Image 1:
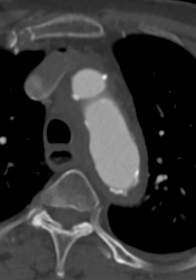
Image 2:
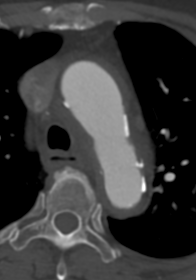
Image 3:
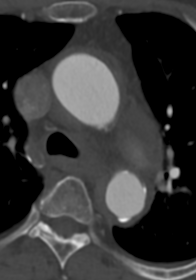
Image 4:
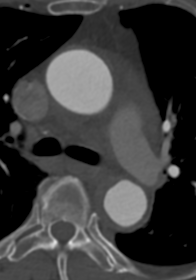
Axial CT angiogram series of the aorta from top to bottom.
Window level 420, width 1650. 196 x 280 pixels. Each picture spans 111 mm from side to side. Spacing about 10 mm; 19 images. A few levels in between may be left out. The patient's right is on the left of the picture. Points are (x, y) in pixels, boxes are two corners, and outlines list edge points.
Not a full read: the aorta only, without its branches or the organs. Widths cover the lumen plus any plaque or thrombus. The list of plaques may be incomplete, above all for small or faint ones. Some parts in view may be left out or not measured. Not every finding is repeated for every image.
Image 1. Aortic arch (71, 69)-(147, 203): single lumen, without aneurysm or stenosis, seen along its length, about 34 mm in width. Contrast-filled lumen: (114, 152). Non-calcified wall material: (90, 163); (134, 193). Wall calcification: (76, 96); (136, 173).
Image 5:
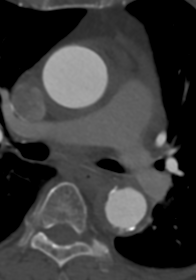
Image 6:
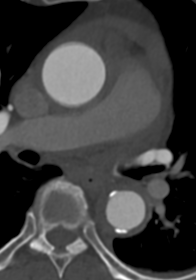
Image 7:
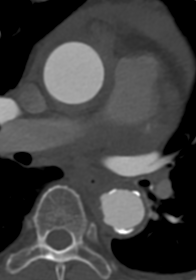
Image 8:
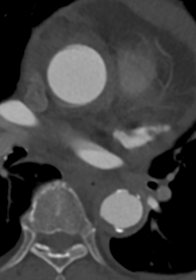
Image 7. Ascending aorta (43, 42)-(103, 103): borderline in width, below aneurysm size; no dissection or stenosis, about 35 mm across. Descending thoracic aorta (97, 182)-(146, 237): not aneurysmal, dissected or narrowed, about 30 mm across. Contrast-filled lumen: (123, 211). Non-calcified wall material: (123, 185), along the anterior wall; (142, 223), on the left side. Wall calcification: (113, 191), along the right anterior wall; (122, 231), along the posterior wall; (137, 193), on the left anterior side.
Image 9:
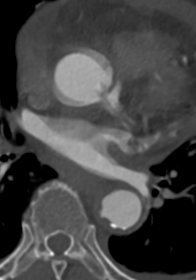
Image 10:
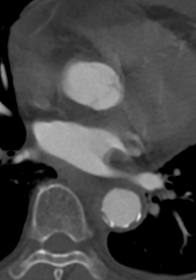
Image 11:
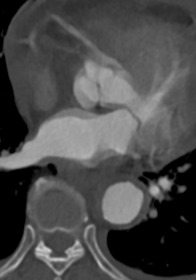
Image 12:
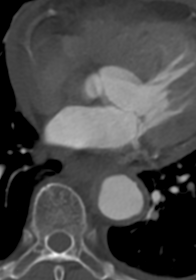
Image 12. Descending thoracic aorta (92, 169)-(146, 222): mild dilatation, measuring 34 by 29 mm. Contrast-filled lumen: (119, 198). Non-calcified wall material: (99, 180), nearly circumferential.
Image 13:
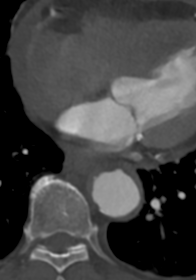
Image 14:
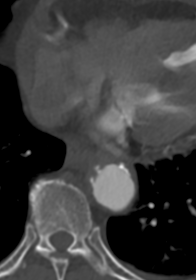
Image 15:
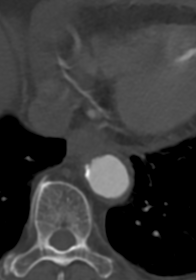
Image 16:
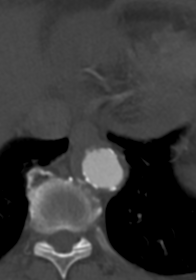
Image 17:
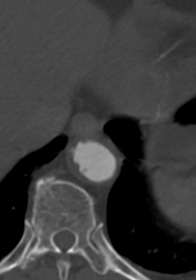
Image 14. Descending thoracic aorta (87, 157)-(135, 210): no aneurysm, dissection or stenosis, about 29 mm across. Contrast-filled lumen: (113, 188), along the posterior wall. Non-calcified wall material: (94, 175), on the right anterior side; (133, 175), on the left anterior side. Wall calcification: (121, 166), on the left anterior side.
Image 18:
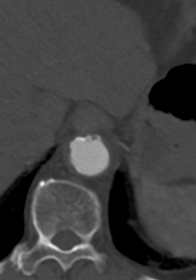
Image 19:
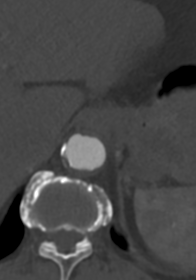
Image 19. Aorta (57, 135)-(105, 175): no aneurysm, dissection or stenosis, measuring 28 by 23 mm. Contrast-filled lumen: (85, 152). Non-calcified wall material: (81, 172), on the posterior side.
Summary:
Mild dilatation of the descending thoracic aorta, seen from images 4 to 13. Borderline calibre of the ascending aorta, seen from images 3 to 7. No dissection or stenosis on these images. Calcified and non-calcified wall material.